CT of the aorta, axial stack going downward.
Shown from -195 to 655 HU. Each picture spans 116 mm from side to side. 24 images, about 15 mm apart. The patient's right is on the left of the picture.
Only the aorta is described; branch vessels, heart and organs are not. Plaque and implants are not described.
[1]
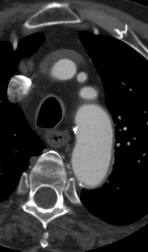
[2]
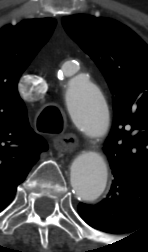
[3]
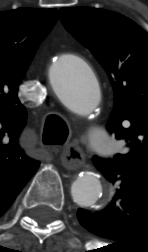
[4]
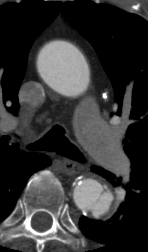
Images 1 to 4: ascending aorta, aortic arch and descending thoracic aorta.
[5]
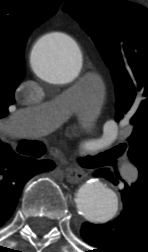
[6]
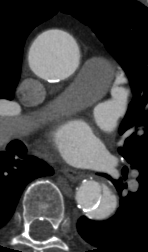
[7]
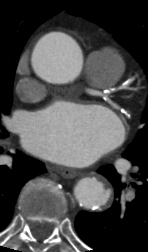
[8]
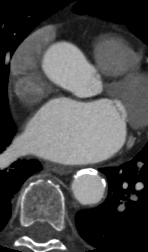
Images 5-8 pass through the ascending aorta and descending thoracic aorta.
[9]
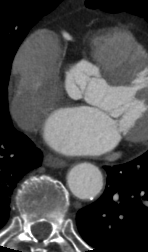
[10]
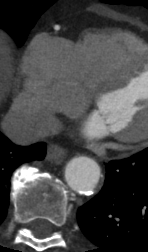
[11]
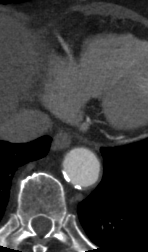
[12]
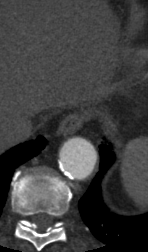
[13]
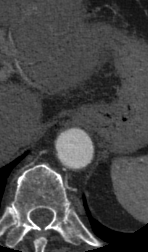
Images 9-13 pass through the proximal ascending aorta and descending thoracic aorta.
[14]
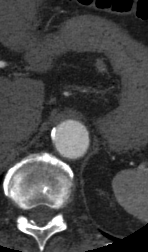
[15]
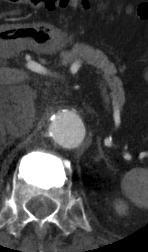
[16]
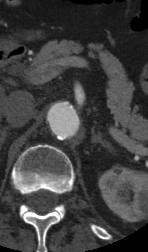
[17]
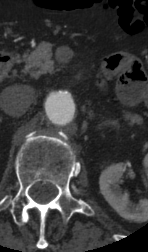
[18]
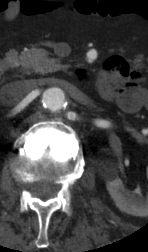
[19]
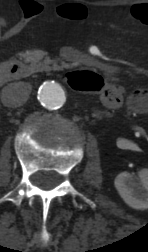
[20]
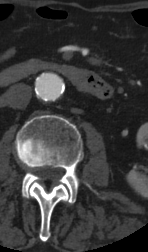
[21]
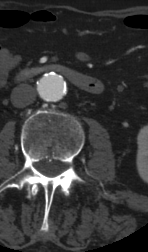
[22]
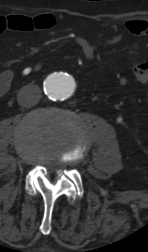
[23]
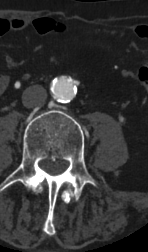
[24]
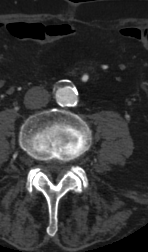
Images 19 to 24: abdominal aorta and aortic bifurcation.
Arterial phase. The aortic blood measures about 370 HU.